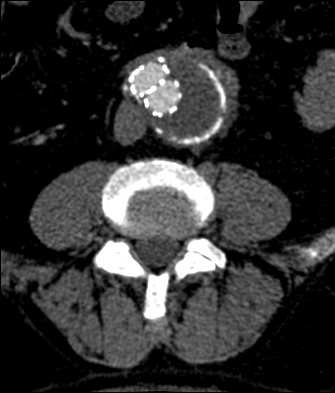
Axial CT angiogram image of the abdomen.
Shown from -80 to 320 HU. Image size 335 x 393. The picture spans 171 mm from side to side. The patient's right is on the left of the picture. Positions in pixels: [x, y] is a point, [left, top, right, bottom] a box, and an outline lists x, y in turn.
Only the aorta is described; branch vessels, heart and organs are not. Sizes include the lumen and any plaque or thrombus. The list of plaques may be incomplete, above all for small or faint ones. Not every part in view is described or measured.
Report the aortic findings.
Abdominal aorta: [135, 55, 226, 142]
- finding: aneurysmal dilatation
- size: 49 x 42 mm
- patent lumen: outline [148, 64, 153, 66, 159, 64, 165, 74, 144, 91, 138, 91, 135, 87, 135, 76], on the right anterior side; outline [168, 81, 177, 88, 173, 93, 177, 101, 165, 110, 151, 108, 148, 95, 155, 92, 159, 85, 164, 85], on the right side
- non-calcified plaque or thrombus: outline [165, 55, 192, 59, 213, 79, 218, 89, 219, 116, 211, 129, 202, 135, 168, 137, 139, 108, 138, 103, 142, 101, 151, 109, 151, 114, 159, 118, 163, 112, 172, 114, 177, 108, 182, 93, 176, 80, 164, 78, 170, 71]
- calcified plaque: [223, 98], on the left side
Bright stent struts ring the lumen.